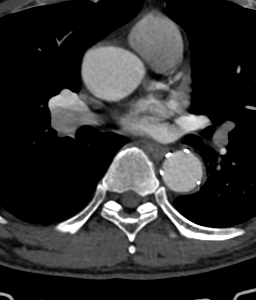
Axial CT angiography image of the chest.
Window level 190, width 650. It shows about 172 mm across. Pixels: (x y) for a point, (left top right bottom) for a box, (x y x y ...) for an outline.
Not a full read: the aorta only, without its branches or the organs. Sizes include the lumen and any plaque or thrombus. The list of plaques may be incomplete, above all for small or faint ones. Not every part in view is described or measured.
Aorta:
Ascending aorta (82 47 143 100): slightly wide (borderline), with no dissection or stenosis, about 38 mm across.
Descending thoracic aorta (164 151 201 191): single lumen, without aneurysm or stenosis, measuring 27 by 25 mm. Patent lumen: near 290 HU.
Impression:
Borderline calibre of the ascending aorta.